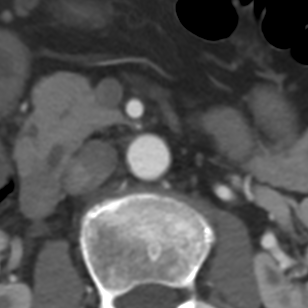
Transverse CT angiogram image through the abdomen.
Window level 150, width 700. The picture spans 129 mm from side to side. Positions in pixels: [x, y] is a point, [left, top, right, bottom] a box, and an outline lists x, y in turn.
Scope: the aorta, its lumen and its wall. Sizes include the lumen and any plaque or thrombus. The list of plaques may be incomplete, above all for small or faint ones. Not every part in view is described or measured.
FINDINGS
Abdominal aorta [130, 138, 166, 176]: single lumen, without aneurysm or stenosis, measuring 16 by 15 mm.
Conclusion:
No aneurysm, dissection or stenosis here.